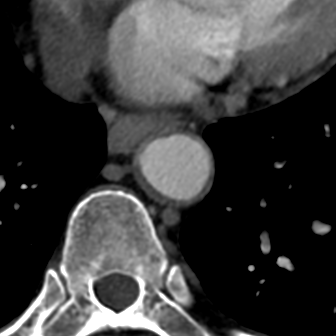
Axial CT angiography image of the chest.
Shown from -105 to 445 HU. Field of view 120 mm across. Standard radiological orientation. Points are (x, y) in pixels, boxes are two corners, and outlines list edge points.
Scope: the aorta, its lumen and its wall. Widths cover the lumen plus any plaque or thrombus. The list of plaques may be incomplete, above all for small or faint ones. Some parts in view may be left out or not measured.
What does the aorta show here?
Descending thoracic aorta: outline (172, 135) (183, 135) (198, 142) (208, 156) (208, 175) (202, 186) (189, 197) (171, 197) (161, 192) (141, 168) (141, 154) (145, 148) (156, 139) (168, 139)
- finding: no aneurysm, dissection or stenosis
- size: diameter about 23 mm